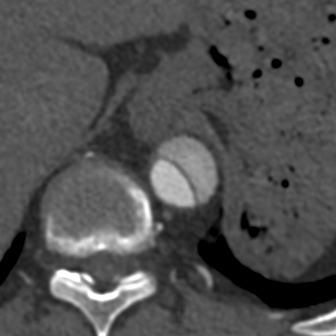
Transverse CT angiography image through the aorta.
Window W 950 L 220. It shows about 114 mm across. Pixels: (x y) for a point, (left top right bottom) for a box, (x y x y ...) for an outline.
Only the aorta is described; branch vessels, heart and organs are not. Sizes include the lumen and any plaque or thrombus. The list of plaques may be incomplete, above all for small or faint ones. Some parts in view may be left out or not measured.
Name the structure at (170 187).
True lumen of the aorta.
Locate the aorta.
(151 137 215 205).
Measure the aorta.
About 23 mm across.
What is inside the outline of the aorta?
True lumen: outline (156 160 174 166 177 175 187 182 195 195 193 205 167 203 155 193 151 169), on the right posterior side, near 420 HU. False lumen: (194 161), along the left anterior wall, near 290 HU.
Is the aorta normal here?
Dissection, with two lumens.